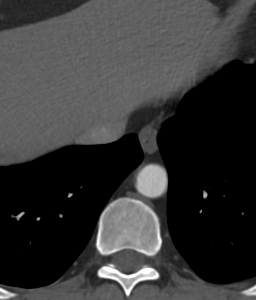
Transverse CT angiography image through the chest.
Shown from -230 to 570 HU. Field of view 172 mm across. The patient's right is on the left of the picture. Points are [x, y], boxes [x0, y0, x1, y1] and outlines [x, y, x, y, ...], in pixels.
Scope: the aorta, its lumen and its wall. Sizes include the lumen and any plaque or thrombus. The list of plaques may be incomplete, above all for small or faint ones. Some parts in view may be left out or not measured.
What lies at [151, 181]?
Patent lumen of the descending thoracic aorta.
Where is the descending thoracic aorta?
Outline [145, 165, 158, 166, 165, 173, 165, 187, 158, 195, 145, 195, 141, 193, 134, 184, 136, 172].
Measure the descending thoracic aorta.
22 x 21 mm.
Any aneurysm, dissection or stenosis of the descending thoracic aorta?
No aneurysm, dissection or stenosis.
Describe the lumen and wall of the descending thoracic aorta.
Patent lumen: near 330 HU.